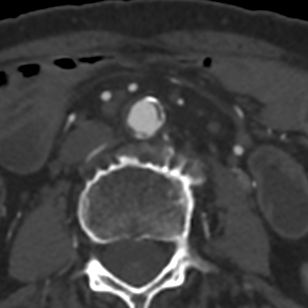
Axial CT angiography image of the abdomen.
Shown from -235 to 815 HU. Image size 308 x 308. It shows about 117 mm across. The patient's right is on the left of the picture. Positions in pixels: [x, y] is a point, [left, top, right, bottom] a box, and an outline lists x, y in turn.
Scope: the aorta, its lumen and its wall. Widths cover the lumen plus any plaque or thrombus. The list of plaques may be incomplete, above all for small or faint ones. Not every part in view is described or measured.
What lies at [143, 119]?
Contrast-filled lumen of the abdominal aorta.
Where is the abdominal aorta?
Outline [141, 95, 155, 98, 166, 112, 166, 121, 149, 137, 132, 134, 123, 123, 125, 105].
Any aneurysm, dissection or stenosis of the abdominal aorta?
No aneurysm, dissection or stenosis.
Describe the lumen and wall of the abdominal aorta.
Contrast-filled lumen: [143, 119]. Calcified plaque: [151, 99], on the left anterior side.
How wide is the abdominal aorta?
17 x 16 mm.